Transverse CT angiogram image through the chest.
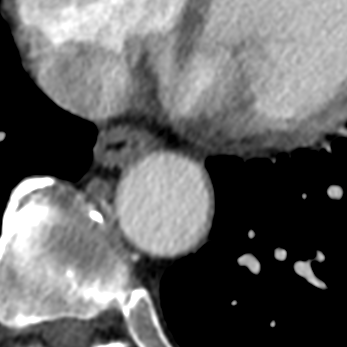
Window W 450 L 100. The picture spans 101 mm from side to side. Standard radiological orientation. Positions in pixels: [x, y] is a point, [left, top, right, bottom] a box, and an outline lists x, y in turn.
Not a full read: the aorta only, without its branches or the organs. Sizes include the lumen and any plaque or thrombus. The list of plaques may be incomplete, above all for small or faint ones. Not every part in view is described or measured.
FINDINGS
Descending aorta outline [149, 156, 175, 156, 192, 163, 201, 172, 208, 193, 203, 230, 191, 244, 174, 254, 152, 254, 143, 249, 124, 233, 117, 214, 121, 182]: single lumen, without aneurysm or stenosis, about 28 mm across.
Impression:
No aneurysm, dissection or stenosis here.